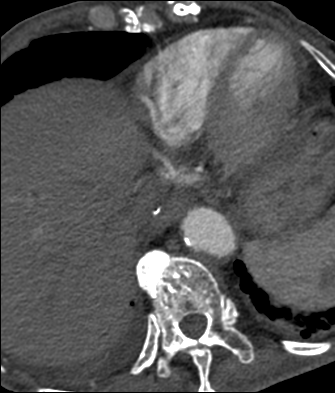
Transverse CT angiogram image through the aorta.
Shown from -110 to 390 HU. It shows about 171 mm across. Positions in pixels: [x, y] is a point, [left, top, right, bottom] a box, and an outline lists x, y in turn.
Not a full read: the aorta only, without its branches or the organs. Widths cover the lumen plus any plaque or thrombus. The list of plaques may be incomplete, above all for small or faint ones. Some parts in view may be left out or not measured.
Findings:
Aorta outline [199, 208, 216, 212, 230, 227, 232, 248, 227, 253, 217, 254, 211, 253, 207, 249, 190, 248, 183, 241, 185, 233, 183, 222, 194, 210]: single lumen, without aneurysm or stenosis, about 22 mm wide, cut at a slant. Patent lumen: near 220 HU. Wall calcification: [187, 241], along the right posterior wall.
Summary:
No aneurysm, dissection or stenosis here. Atherosclerosis, with aortic wall calcification.